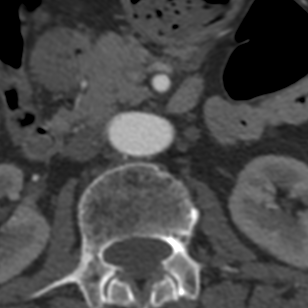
Transverse CT angiography image through the abdomen.
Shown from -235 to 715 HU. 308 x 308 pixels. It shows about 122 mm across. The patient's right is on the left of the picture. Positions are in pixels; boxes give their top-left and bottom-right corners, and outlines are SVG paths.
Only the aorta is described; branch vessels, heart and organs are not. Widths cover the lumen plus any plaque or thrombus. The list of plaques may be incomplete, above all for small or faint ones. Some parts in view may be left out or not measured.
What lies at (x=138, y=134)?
Patent lumen of the abdominal aorta.
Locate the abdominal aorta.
Outline M131 112L163 119L170 126L168 143L156 152L141 155L119 150L110 139V124L120 114Z.
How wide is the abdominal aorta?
About 17 mm wide, cut at a slant.
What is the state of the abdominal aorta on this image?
Not aneurysmal, dissected or narrowed.
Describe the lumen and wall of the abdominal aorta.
Patent lumen: near 430 HU.